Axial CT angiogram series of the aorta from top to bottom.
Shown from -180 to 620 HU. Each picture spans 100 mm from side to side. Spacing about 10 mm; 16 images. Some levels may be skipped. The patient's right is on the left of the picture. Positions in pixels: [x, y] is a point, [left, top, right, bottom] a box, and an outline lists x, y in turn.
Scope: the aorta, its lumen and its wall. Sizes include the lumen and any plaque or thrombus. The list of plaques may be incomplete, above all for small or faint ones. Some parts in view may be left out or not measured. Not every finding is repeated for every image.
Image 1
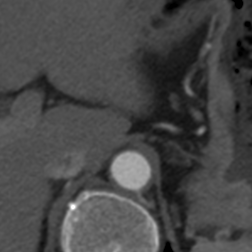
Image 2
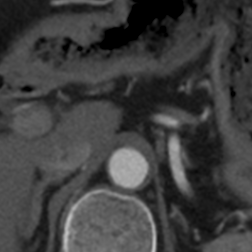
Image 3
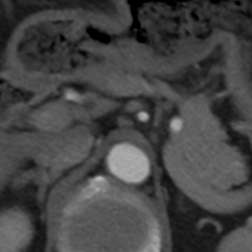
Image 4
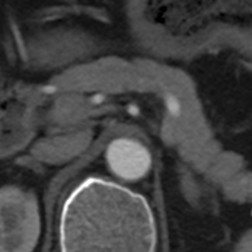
Image 1. Aorta [112, 153, 149, 187]: single lumen, without aneurysm or stenosis, measuring 15 by 14 mm.
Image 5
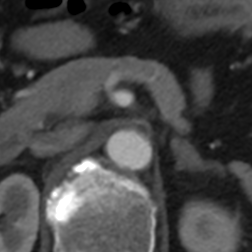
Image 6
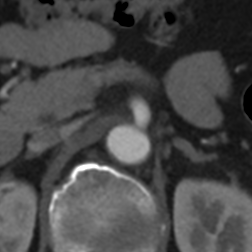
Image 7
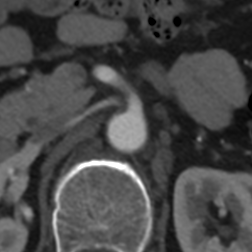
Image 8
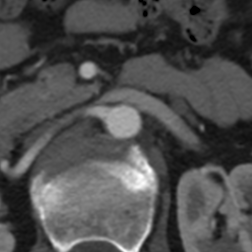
Image 6. Abdominal aorta [108, 128, 148, 162]: single lumen, without aneurysm or stenosis, about 13 mm wide, cut at a slant.
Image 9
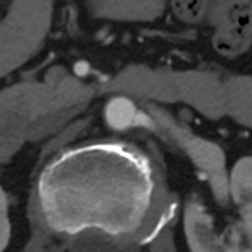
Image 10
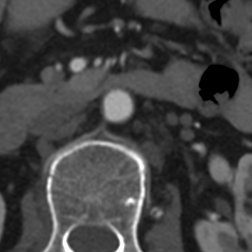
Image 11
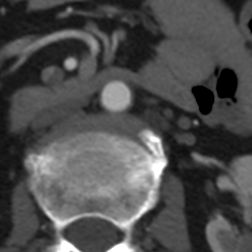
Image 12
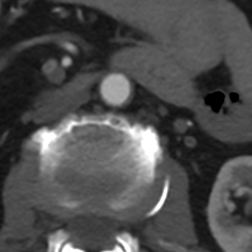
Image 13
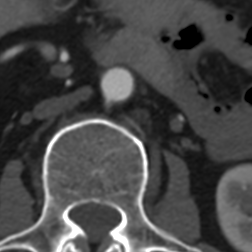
Image 12. Abdominal aorta [102, 75, 128, 103]: single lumen, without aneurysm or stenosis, about 11 mm across.
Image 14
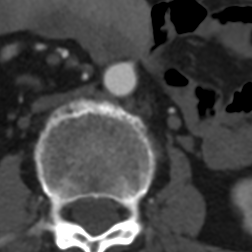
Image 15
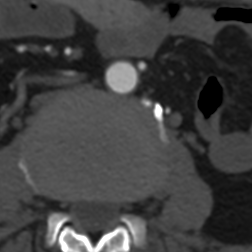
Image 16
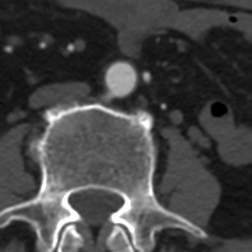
Image 15. Abdominal aorta [107, 64, 134, 91]: single lumen, without aneurysm or stenosis, about 11 mm across.
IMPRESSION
No aneurysm, dissection or stenosis on these images.